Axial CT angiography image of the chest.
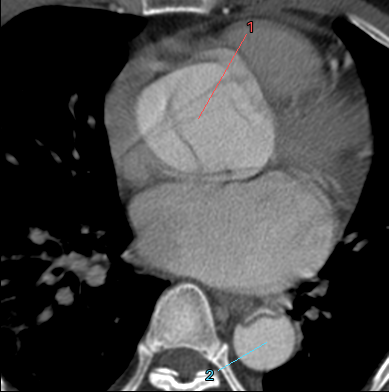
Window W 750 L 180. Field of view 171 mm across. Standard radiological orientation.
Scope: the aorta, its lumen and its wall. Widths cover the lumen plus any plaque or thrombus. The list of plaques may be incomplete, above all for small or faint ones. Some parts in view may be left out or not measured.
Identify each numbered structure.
1. Patent lumen of the proximal ascending aorta.
2. False lumen of the descending thoracic aorta.
Aneurysm of the proximal ascending aorta. Dissection of the descending thoracic aorta.